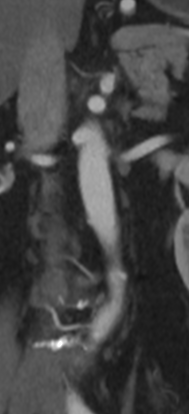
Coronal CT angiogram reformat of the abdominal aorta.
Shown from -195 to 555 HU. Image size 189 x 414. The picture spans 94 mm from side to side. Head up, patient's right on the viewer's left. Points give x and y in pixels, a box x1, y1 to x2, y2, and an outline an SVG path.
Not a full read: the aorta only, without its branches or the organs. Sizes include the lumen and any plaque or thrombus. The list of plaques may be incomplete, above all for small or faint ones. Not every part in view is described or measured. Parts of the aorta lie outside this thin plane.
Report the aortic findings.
Abdominal aorta x1=78 y1=129 x2=114 y2=241: no aneurysm, dissection or stenosis, only partly in this plane.